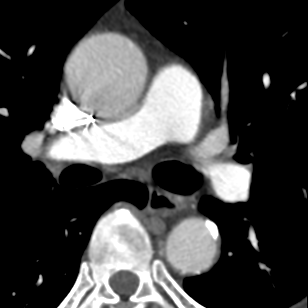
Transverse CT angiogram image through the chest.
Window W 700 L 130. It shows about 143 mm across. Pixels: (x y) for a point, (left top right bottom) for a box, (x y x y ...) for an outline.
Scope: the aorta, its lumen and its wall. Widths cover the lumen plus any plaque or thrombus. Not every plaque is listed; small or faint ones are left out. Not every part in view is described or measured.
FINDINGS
Ascending aorta (66 34 146 117): borderline calibre; not dissected or narrowed, measuring 38 by 36 mm. Lumen: about 270 HU.
Descending thoracic aorta (167 217 218 272): not aneurysmal, dissected or narrowed, measuring 28 by 22 mm. Wall calcification: (214 231), on the left anterior side.
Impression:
Borderline calibre of the ascending aorta. Aortic wall calcification.